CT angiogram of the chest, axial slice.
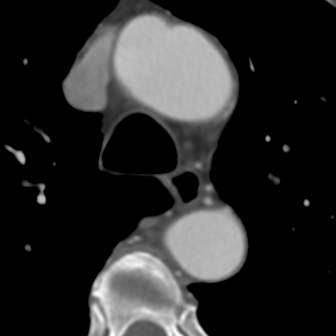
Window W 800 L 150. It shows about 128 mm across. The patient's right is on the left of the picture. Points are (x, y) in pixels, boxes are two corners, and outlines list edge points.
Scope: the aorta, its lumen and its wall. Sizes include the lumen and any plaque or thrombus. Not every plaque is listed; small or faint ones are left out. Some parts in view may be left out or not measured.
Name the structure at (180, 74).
Patent lumen of the ascending aorta.
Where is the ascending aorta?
(114, 28)-(229, 118).
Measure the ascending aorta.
Short axis about 32 mm (oblique cut).
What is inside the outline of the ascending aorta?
Patent lumen: about 320 HU.
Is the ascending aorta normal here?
Not aneurysmal, dissected or narrowed.
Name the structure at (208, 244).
Patent lumen of the descending aorta.
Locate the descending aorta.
(167, 211)-(242, 278).
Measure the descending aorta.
About 27 mm across.
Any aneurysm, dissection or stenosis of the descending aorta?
Not aneurysmal, dissected or narrowed.
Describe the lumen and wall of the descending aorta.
Patent lumen: near 310 HU.